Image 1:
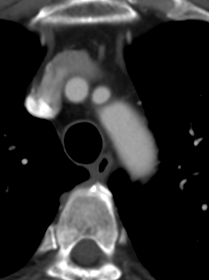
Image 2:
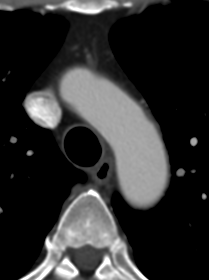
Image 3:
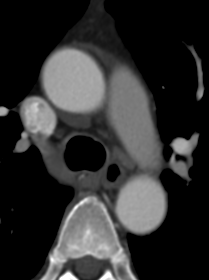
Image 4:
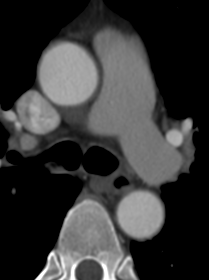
Consecutive axial CT angiography images running from head to feet.
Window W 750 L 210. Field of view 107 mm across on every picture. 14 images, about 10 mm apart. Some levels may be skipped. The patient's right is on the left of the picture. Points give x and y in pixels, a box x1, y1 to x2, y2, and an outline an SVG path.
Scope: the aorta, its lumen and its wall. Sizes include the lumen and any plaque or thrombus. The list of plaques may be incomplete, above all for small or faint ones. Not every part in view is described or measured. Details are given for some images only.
Image 2. Aortic arch outline M74 69L89 70L95 77L112 83L142 110L144 116L155 128L164 152L165 182L160 194L147 205L133 203L124 194L116 168L115 152L111 145L61 95V81L66 73Z: no aneurysm, dissection or stenosis, cut lengthwise, about 25 mm wide.
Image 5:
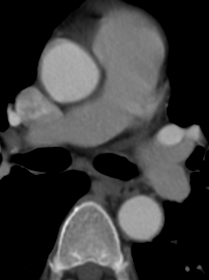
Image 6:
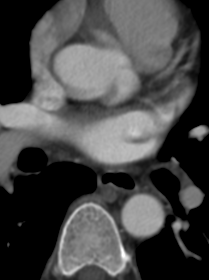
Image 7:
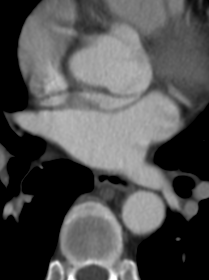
Image 5. Ascending aorta x1=41 y1=40 x2=98 y2=101: single lumen, without aneurysm or stenosis, about 30 mm across. Descending thoracic aorta x1=119 y1=197 x2=160 y2=239: no aneurysm, dissection or stenosis, about 22 mm across.
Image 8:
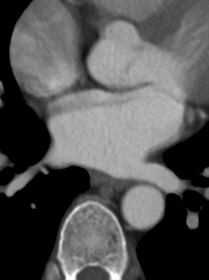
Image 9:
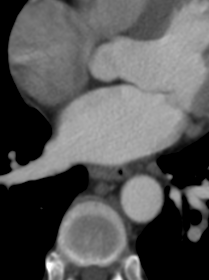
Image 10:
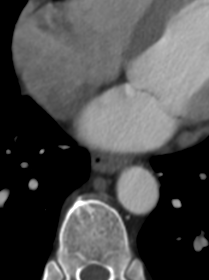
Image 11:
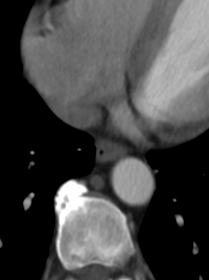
Image 8. Descending thoracic aorta x1=123 y1=186 x2=163 y2=227: single lumen, without aneurysm or stenosis, about 21 mm across.
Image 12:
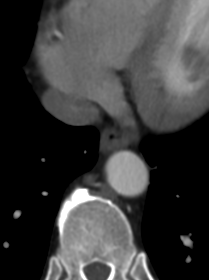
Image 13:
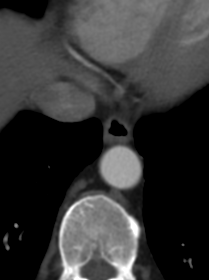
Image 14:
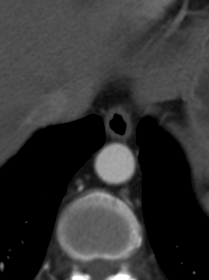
Image 12. Descending thoracic aorta x1=107 y1=152 x2=146 y2=194: not aneurysmal, dissected or narrowed, measuring 23 by 20 mm.
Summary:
No aneurysm, dissection or stenosis on these images.